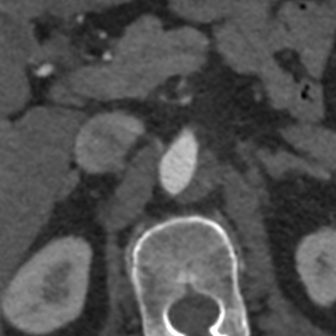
Transverse CT angiography image through the abdomen.
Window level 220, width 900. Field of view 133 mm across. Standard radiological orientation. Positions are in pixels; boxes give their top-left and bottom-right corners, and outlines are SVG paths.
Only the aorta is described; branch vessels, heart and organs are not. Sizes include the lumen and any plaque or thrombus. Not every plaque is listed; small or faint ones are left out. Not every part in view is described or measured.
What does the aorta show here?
Abdominal aorta: x1=158 y1=137 x2=217 y2=200
- finding: dissection
- size: about 24 mm across
- true lumen: outline M177 137L193 139L198 149L195 173L184 189L172 195L160 182L158 163Z, on the right anterior side, about 400 HU
- non-calcified plaque or thrombus: outline M203 149L217 161L215 187L196 199L180 200L179 195L196 176L197 158Z, on the left posterior side, near 70 HU